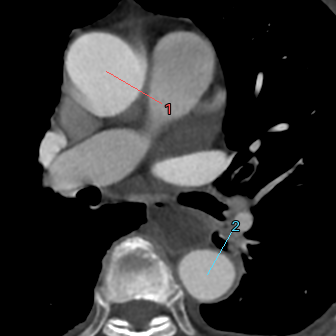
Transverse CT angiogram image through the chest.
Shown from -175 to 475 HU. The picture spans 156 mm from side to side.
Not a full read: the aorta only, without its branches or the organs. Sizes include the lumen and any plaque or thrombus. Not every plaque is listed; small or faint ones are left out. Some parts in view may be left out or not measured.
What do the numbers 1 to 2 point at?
1. Lumen of the proximal ascending aorta.
2. Lumen of the descending thoracic aorta.
Borderline calibre of the proximal ascending aorta.